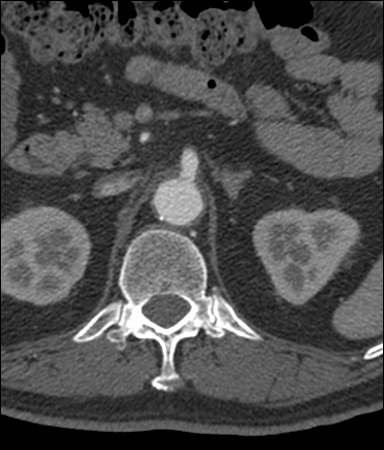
CT angiography of the abdomen, axial slice.
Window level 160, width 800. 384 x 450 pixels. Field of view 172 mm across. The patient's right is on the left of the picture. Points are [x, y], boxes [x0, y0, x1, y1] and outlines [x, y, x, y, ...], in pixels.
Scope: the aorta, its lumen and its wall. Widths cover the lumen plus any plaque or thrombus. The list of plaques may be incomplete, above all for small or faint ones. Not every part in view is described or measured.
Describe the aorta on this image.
[{"segment": "abdominal aorta", "location": "[155, 168, 201, 224]", "finding": "not aneurysmal, dissected or narrowed", "size": "measuring 24 by 20 mm", "contrast-filled lumen": "about 320 HU", "calcified plaque": "[161, 218], on the right posterior side"}]